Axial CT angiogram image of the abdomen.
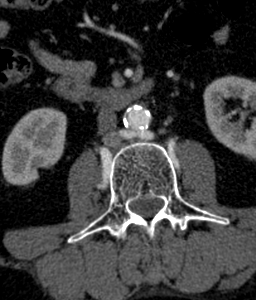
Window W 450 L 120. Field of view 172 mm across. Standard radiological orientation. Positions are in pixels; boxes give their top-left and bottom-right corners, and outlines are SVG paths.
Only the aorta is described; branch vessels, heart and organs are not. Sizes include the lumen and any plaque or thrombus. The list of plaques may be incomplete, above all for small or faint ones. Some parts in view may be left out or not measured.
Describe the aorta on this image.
[{"segment": "abdominal aorta", "location": "x1=123 y1=104 x2=150 y2=131", "finding": "stenosis", "size": "diameter about 19 mm", "patent lumen": "outline M142 109L147 121L138 123L136 125L137 129L132 128L128 115L132 110L136 113H140Z, taking 40% of the vessel's area", "wall calcification": "(x=125, y=123), on the right posterior side; (x=147, y=113), along the left anterior wall"}]